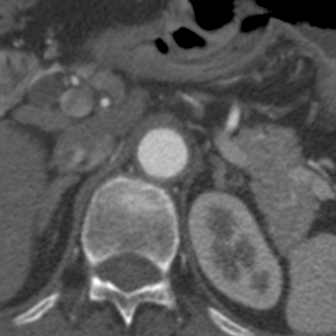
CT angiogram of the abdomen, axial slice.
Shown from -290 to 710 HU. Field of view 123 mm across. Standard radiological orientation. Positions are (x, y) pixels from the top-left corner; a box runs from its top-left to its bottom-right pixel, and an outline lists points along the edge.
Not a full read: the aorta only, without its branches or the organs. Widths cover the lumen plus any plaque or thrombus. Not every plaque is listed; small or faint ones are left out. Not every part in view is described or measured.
Aorta:
Abdominal aorta outline (155, 128) (173, 130) (186, 147) (186, 162) (175, 175) (149, 175) (138, 160) (140, 141): no aneurysm, dissection or stenosis, about 18 mm across.
Conclusion:
No aneurysm, dissection or stenosis here.